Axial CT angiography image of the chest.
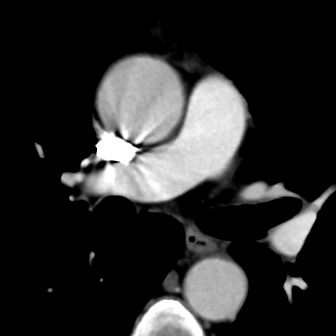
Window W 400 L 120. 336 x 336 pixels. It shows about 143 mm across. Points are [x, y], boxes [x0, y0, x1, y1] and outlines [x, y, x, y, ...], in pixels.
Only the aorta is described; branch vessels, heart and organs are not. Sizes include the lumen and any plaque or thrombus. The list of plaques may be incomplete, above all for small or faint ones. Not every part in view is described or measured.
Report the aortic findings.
Ascending aorta: [98, 59, 181, 141]
- finding: borderline in width, below aneurysm size; no dissection or stenosis
- size: about 35 mm across
- contrast-filled lumen: about 200 HU
Descending aorta: [187, 259, 244, 318]
- finding: not aneurysmal, dissected or narrowed
- size: diameter about 25 mm
- contrast-filled lumen: about 200 HU